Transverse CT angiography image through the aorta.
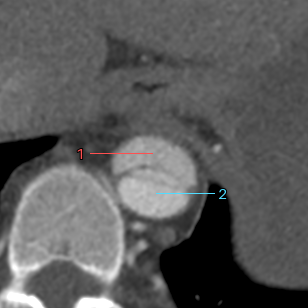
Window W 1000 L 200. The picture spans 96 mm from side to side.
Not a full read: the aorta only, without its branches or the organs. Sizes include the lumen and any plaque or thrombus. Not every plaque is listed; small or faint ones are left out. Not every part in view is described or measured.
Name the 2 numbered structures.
1. False lumen of the aorta.
2. True lumen of the aorta.
Dissection of the aorta.